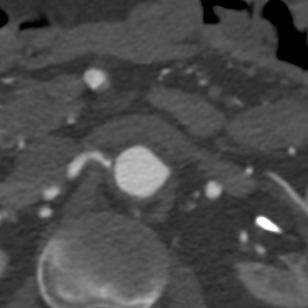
Axial CT angiography image of the abdomen.
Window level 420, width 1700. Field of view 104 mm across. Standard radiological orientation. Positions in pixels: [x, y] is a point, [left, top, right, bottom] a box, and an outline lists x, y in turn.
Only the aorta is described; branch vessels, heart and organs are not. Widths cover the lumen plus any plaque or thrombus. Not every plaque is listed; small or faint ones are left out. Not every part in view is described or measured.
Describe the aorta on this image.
Abdominal aorta outline [133, 145, 144, 145, 168, 167, 168, 177, 158, 193, 144, 203, 121, 197, 107, 179, 107, 163]: single lumen, without aneurysm or stenosis, diameter about 20 mm.